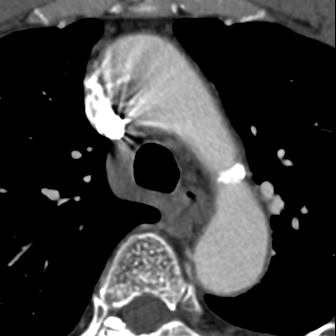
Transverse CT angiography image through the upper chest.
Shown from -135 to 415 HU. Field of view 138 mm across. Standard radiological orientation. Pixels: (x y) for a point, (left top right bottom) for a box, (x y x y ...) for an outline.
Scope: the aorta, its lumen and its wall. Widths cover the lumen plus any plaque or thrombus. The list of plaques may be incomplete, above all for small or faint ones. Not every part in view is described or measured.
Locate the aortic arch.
Outline (135 35 150 35 172 45 196 74 244 168 244 184 265 220 262 269 250 284 236 291 215 292 205 287 197 277 194 261 196 247 217 213 215 174 186 140 175 132 140 122 107 92 101 81 102 54 117 40).
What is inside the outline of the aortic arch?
Contrast-filled lumen: near 250 HU. Calcified plaque: (240 171).
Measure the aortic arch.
Cut lengthwise, about 32 mm wide.
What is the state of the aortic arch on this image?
Not aneurysmal, dissected or narrowed.